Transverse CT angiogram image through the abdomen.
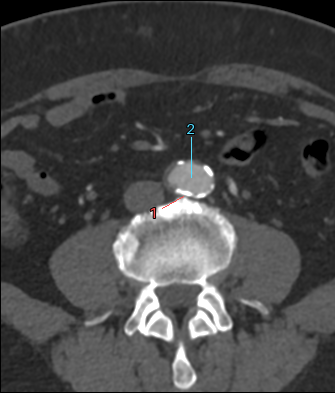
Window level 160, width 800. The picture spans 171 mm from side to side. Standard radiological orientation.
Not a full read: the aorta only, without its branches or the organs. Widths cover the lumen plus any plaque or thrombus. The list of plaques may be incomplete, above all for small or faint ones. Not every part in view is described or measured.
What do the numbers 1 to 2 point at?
1. Wall calcification in the abdominal aorta.
2. Patent lumen of the abdominal aorta.
No aneurysm, dissection or stenosis here. Atherosclerosis, with calcified and non-calcified wall material.